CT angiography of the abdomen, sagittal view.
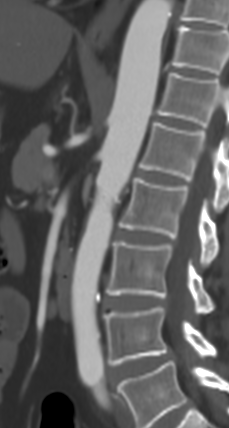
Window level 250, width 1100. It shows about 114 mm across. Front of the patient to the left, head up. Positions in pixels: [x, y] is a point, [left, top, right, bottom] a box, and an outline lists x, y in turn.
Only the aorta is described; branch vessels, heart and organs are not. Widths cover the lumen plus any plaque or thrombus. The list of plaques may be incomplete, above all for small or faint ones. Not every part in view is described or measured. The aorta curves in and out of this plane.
FINDINGS
Aorta from the descending thoracic part to the abdominal part outline [143, 0, 172, 0, 170, 31, 152, 112, 113, 217, 97, 281, 100, 297, 95, 315, 104, 379, 100, 385, 91, 385, 76, 370, 73, 266, 83, 223, 95, 201, 101, 164, 98, 154, 108, 132, 125, 36]: no aneurysm, dissection or stenosis, greatest width here about 21 mm. Non-calcified plaque or thrombus: [163, 47], near 50 HU. Calcified plaque: [97, 297].
Conclusion:
No aneurysm, dissection or stenosis here. Atherosclerosis, with calcified and non-calcified wall material.